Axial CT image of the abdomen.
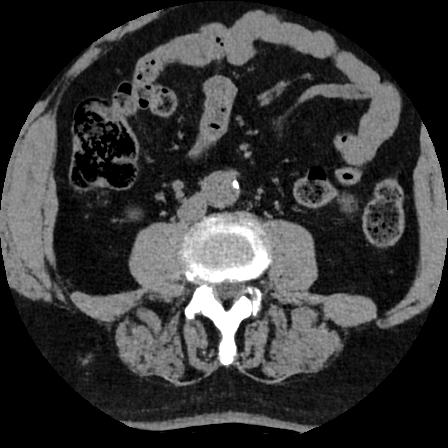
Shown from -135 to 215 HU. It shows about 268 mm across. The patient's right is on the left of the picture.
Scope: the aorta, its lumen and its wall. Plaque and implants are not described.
Aortic parts shown: abdominal aorta.
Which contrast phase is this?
Non-contrast CT. Attenuation in the aorta is near 50 HU.
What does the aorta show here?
No aortic aneurysm.